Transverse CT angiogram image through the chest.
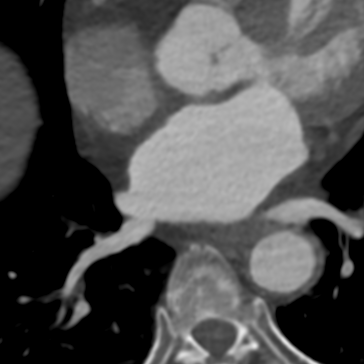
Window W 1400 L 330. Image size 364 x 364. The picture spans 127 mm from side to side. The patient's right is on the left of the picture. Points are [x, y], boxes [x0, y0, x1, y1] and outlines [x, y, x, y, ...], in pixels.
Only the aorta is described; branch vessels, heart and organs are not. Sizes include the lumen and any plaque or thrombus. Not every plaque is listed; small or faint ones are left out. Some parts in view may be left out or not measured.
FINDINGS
Descending thoracic aorta [249, 229, 315, 292]: no aneurysm, dissection or stenosis, about 23 mm across.
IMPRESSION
No aneurysm, dissection or stenosis here.